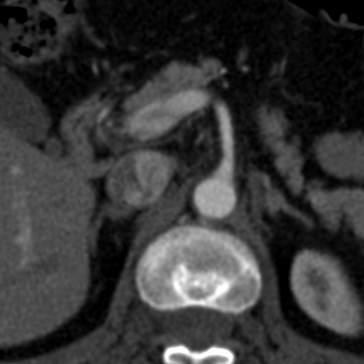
Axial CT angiography image of the abdomen.
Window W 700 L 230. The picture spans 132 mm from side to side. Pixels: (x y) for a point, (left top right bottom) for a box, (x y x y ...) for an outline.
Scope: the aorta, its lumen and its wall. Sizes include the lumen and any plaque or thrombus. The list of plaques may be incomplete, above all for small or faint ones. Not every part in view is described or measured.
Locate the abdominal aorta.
(194 176 234 217).
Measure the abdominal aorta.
About 15 mm across.
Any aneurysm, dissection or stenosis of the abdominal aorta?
Not aneurysmal, dissected or narrowed.
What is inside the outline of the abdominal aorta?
Patent lumen: near 330 HU.